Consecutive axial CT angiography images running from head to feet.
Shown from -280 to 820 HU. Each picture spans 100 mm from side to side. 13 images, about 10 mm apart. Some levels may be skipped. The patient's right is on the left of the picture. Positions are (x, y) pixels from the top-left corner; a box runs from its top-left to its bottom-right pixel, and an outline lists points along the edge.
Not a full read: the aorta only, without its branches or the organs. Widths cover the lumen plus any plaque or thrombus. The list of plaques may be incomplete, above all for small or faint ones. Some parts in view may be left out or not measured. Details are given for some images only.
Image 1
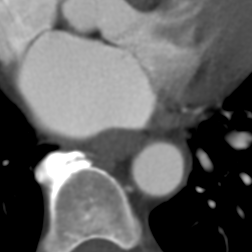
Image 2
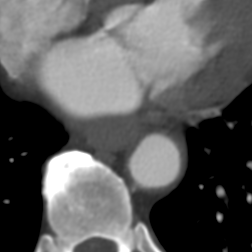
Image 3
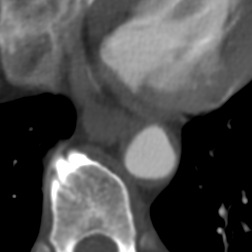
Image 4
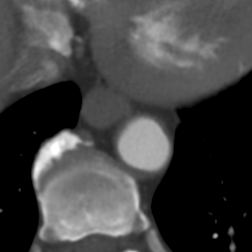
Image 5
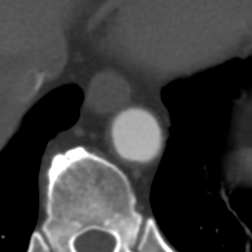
Image 5. Aorta (107, 109)-(160, 166): no aneurysm, dissection or stenosis, 23 x 21 mm.
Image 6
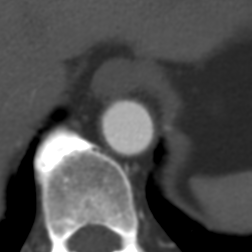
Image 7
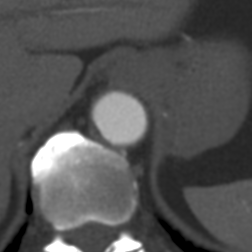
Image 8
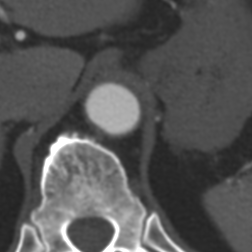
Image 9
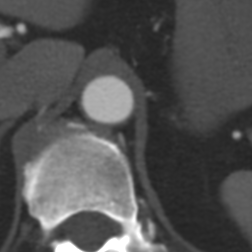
Image 8. Aorta (86, 84)-(138, 133): no aneurysm, dissection or stenosis, 22 x 19 mm.
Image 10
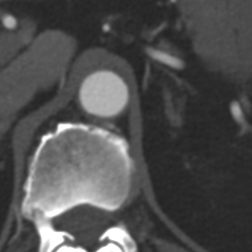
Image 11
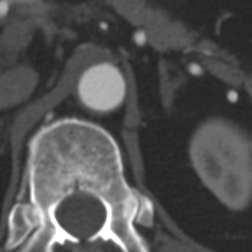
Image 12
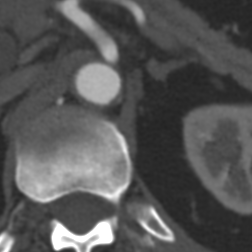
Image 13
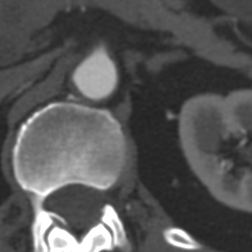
Image 11. Aorta (80, 64)-(124, 110): no aneurysm, dissection or stenosis, 19 x 18 mm.
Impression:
No aneurysm, dissection or stenosis on these images. Atherosclerosis, with non-calcified plaque or thrombus.